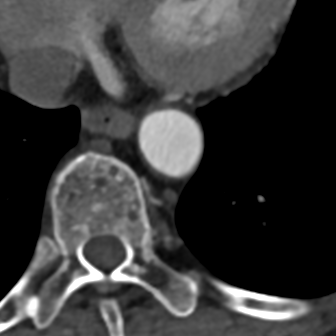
CT angiography of the chest, axial slice.
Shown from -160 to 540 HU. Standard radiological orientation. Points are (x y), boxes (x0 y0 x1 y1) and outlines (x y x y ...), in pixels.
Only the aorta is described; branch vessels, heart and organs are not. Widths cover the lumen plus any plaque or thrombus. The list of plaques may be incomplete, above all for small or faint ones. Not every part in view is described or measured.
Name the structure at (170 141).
Contrast-filled lumen of the descending aorta.
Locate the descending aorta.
(139 110 201 176).
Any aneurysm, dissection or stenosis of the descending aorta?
No aneurysm, dissection or stenosis.
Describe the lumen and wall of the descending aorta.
Contrast-filled lumen: near 350 HU.